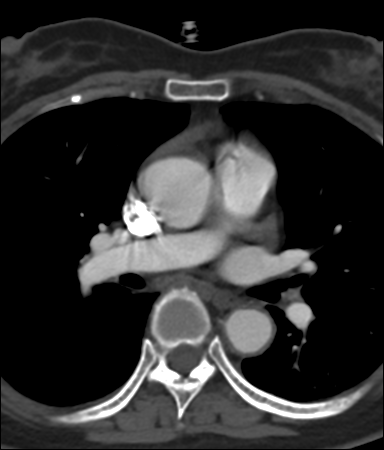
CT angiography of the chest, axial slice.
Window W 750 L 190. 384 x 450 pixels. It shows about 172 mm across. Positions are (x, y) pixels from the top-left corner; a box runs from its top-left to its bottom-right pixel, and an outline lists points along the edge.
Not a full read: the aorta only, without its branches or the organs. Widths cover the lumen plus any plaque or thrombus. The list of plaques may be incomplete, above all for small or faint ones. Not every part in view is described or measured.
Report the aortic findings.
Ascending aorta (143, 159)-(209, 225): no aneurysm, dissection or stenosis, diameter about 30 mm. Patent lumen: near 290 HU.
Descending aorta (224, 305)-(272, 353): not aneurysmal, dissected or narrowed, 22 x 22 mm. Patent lumen: outline (243, 311) (257, 312) (269, 323) (269, 335) (254, 350) (236, 347) (228, 333) (227, 322) (236, 312).